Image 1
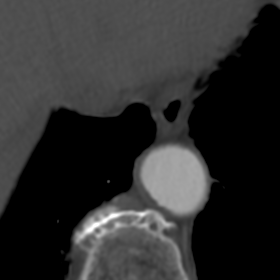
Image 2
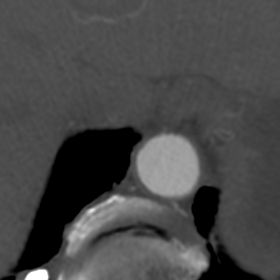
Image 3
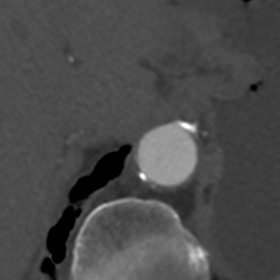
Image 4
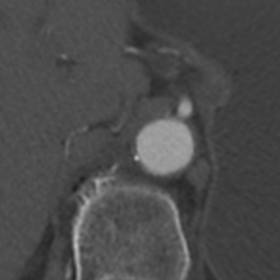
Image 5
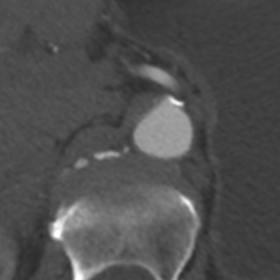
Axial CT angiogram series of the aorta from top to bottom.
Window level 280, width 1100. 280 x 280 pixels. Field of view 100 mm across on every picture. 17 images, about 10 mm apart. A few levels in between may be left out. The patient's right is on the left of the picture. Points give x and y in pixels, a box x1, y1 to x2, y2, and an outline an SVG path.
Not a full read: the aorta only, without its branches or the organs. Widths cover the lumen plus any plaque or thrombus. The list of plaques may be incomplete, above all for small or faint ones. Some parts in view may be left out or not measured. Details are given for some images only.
Image 2. Aorta x1=137 y1=135 x2=196 y2=194: single lumen, without aneurysm or stenosis, measuring 22 by 21 mm.
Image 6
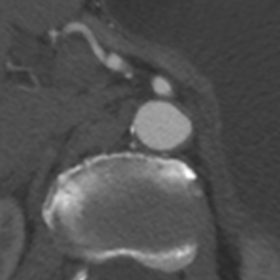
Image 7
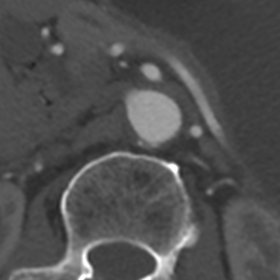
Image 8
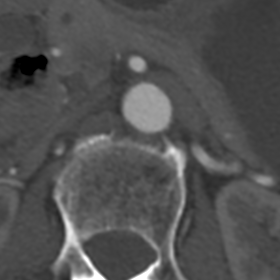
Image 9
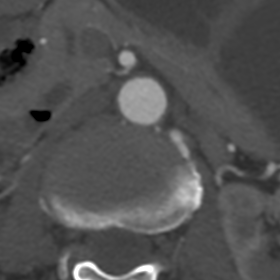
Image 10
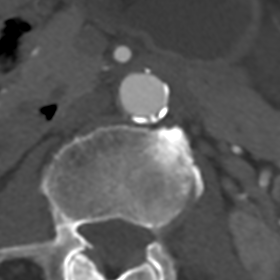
Image 9. Abdominal aorta x1=120 y1=79 x2=164 y2=123: single lumen, without aneurysm or stenosis, 17 x 16 mm.
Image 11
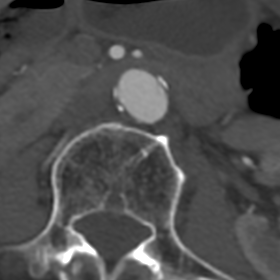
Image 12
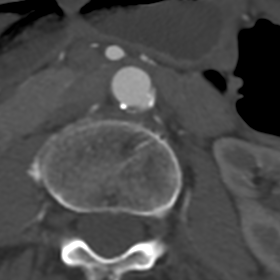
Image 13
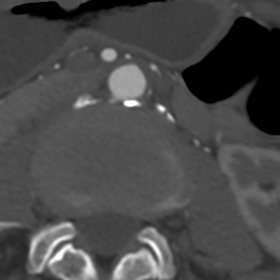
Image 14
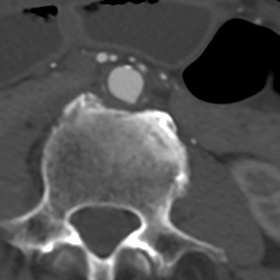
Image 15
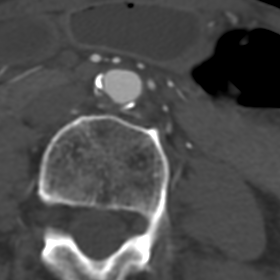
Image 13. Abdominal aorta x1=109 y1=66 x2=151 y2=108: not aneurysmal, dissected or narrowed, about 13 mm wide, cut at a slant. Wall calcification: (x=130, y=103), along the posterior wall.
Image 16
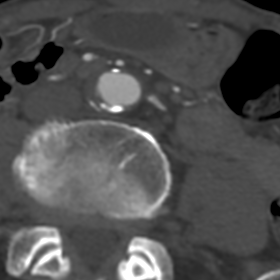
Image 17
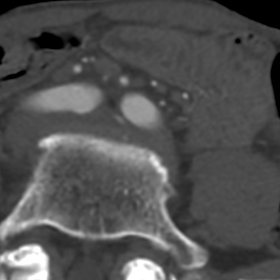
Image 17. Right iliac artery (x=93, y=96): no dissection or stenosis seen. Left iliac artery x1=124 y1=96 x2=155 y2=123: not aneurysmal, dissected or narrowed, about 9 mm wide, cut at a slant.
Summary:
No aneurysm, dissection or stenosis on these images. Atherosclerosis, with calcified and non-calcified wall material.